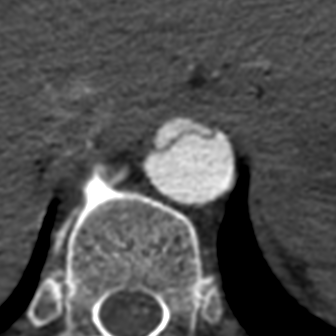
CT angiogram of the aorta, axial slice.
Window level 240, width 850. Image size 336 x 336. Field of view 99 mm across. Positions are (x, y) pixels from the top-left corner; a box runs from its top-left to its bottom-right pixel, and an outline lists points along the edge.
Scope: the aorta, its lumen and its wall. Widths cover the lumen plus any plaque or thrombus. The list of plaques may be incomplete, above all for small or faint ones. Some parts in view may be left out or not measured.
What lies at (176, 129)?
True lumen of the aorta.
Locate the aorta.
(145, 120)-(232, 203).
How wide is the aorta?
26 x 24 mm.
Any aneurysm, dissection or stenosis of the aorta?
Dissection.
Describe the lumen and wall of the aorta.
True lumen: outline (172, 120) (191, 120) (208, 132) (201, 138) (184, 137) (178, 141) (179, 148) (173, 146) (178, 140) (174, 137) (159, 150) (155, 142) (158, 130), on the anterior side. False lumen: outline (184, 138) (200, 138) (207, 145) (219, 139) (225, 145) (221, 159) (230, 161) (232, 174) (221, 181) (224, 191) (204, 203) (180, 203) (161, 193) (145, 170) (145, 161) (153, 151) (170, 154) (181, 148), near 500 HU.